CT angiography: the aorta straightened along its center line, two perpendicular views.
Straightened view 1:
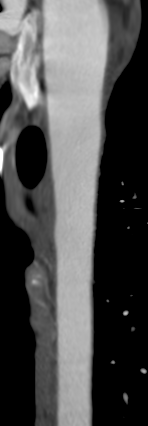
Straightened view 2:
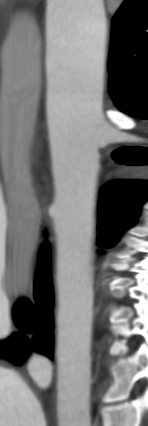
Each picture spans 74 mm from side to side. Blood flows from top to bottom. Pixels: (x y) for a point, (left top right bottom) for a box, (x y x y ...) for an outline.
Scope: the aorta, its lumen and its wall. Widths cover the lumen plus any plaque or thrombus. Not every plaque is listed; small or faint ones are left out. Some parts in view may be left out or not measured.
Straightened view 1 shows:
Aorta from the ascending part to the descending thoracic part outline (43 0 96 0 106 23 106 54 100 88 102 93 99 113 100 139 94 187 89 281 91 316 89 425 58 425 57 248 54 234 56 207 48 129 48 88 45 82): no aneurysm, dissection or stenosis, up to about 32 mm wide on this picture.
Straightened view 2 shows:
Aorta from the ascending part to the descending thoracic part outline (48 0 103 1 102 112 122 132 129 134 129 139 134 138 133 141 107 143 98 149 97 154 99 167 90 245 93 313 89 344 89 425 59 425 57 413 58 244 51 211 55 187 46 103): single lumen, without aneurysm or stenosis, up to about 30 mm wide on this picture.
Summary:
No aneurysm, dissection or stenosis here.